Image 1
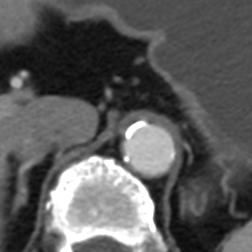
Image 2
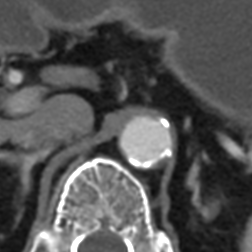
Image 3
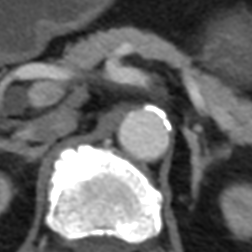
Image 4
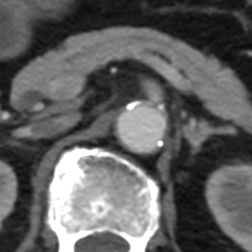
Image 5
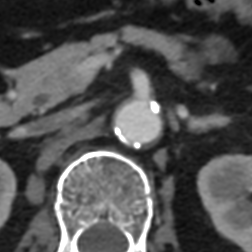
CT angiogram of the aorta, axial stack going downward.
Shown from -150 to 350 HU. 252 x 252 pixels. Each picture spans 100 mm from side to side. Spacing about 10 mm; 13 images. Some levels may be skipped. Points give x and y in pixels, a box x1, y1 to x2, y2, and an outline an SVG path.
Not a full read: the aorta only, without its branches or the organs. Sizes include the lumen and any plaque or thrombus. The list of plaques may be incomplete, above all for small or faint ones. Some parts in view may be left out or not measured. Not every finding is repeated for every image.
Image 3. Aorta x1=118 y1=107 x2=171 y2=161: single lumen, without aneurysm or stenosis, 22 x 21 mm. Contrast-filled lumen: (x=142, y=134). Wall calcification: (x=160, y=113), on the anterior side; (x=167, y=124), along the left anterior wall.
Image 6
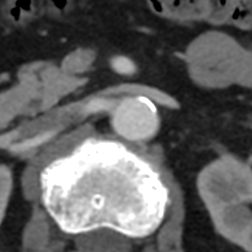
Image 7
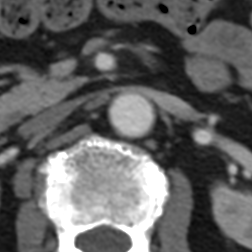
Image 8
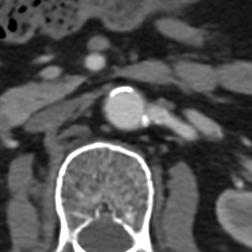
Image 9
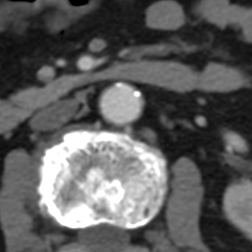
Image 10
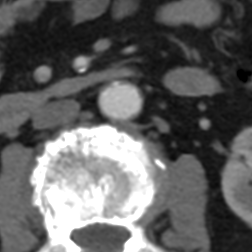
Image 7. Abdominal aorta x1=111 y1=93 x2=152 y2=136: not aneurysmal, dissected or narrowed, about 17 mm across.
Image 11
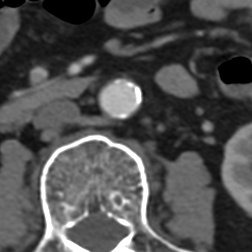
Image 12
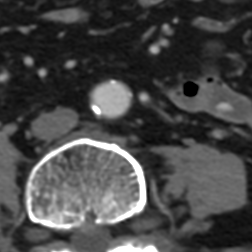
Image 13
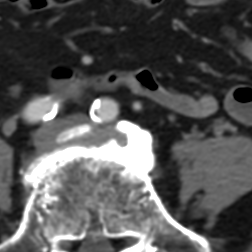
Image 13. Left iliac artery (x=107, y=111): no dissection or stenosis seen.
Conclusion:
No aneurysm, dissection or stenosis on these images. Atherosclerosis, with calcified and non-calcified wall material.